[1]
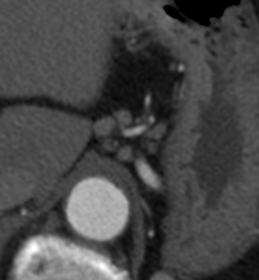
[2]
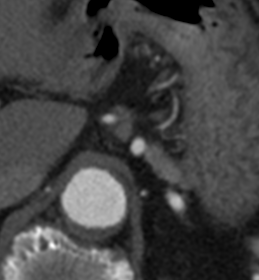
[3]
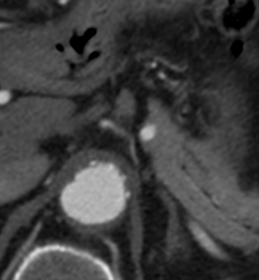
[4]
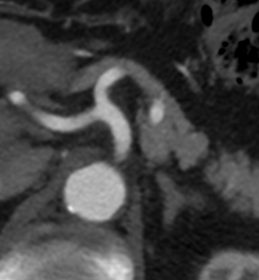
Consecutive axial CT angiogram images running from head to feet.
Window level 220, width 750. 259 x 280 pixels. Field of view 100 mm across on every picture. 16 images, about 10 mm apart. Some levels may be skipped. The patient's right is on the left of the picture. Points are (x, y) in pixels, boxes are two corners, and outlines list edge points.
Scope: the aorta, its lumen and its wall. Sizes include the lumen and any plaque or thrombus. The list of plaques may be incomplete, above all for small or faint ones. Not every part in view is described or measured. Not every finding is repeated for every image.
Image 3. Aorta (63, 163)-(128, 234): single lumen, without aneurysm or stenosis, measuring 27 by 24 mm. Non-calcified plaque or thrombus: (97, 228), on the posterior side.
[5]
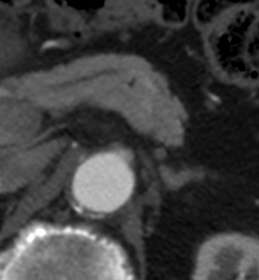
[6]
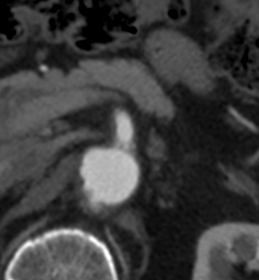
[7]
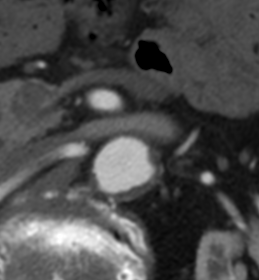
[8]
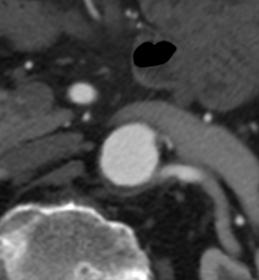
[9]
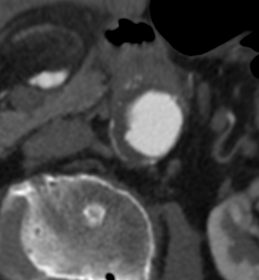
Image 9. Abdominal aorta (108, 80)-(181, 164): aneurysmal dilatation, 33 x 27 mm. Contrast-filled lumen: (154, 122), along the left wall. Non-calcified plaque or thrombus: (120, 117), on the right side.
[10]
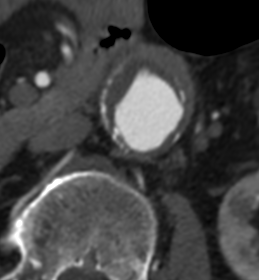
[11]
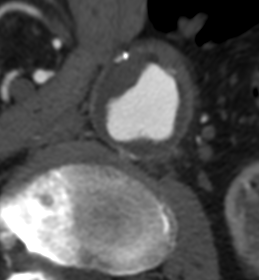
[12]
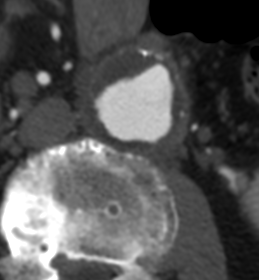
Image 12. Abdominal aorta (78, 51)-(188, 152): aneurysm, 42 x 39 mm. Contrast-filled lumen: (136, 109). Non-calcified plaque or thrombus: (116, 67), around most of the circumference.
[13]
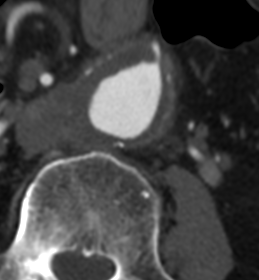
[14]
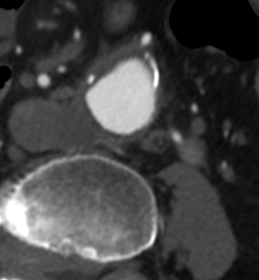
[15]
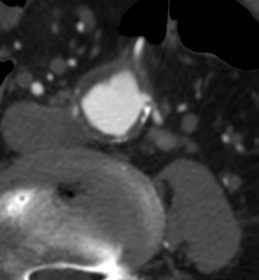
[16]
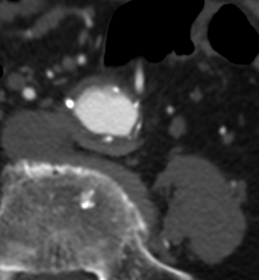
Image 16. Abdominal aorta (66, 77)-(147, 150): aneurysm, measuring 33 by 29 mm. Contrast-filled lumen: (106, 114). Non-calcified plaque or thrombus: (93, 138), on the posterior side; (100, 84), along the anterior wall. Wall calcification: (70, 103), along the right wall.
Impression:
Aneurysm of the abdominal aorta, seen from images 9 to 16, widest on image 11 (short axis about 39 mm). Calcified and non-calcified wall material.